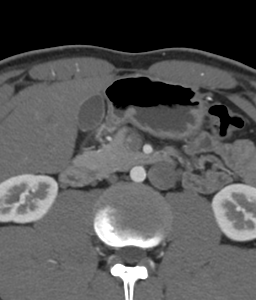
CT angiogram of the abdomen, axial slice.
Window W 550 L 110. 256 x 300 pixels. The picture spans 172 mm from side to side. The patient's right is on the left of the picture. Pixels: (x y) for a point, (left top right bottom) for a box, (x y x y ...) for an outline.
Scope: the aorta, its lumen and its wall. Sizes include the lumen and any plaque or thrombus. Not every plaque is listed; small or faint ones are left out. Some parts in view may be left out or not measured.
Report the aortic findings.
Abdominal aorta outline (135 167 141 167 144 171 144 177 141 180 135 180 131 176 131 171): single lumen, without aneurysm or stenosis, measuring 10 by 9 mm.